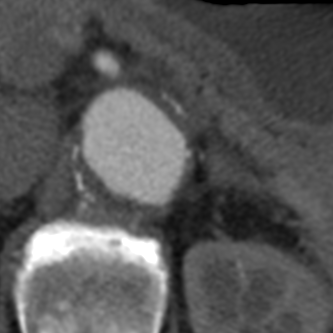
Transverse CT angiogram image through the aorta.
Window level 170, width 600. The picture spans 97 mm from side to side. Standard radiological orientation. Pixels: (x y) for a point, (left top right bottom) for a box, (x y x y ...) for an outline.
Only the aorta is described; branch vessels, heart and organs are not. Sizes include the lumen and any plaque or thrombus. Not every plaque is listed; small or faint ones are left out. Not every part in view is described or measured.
Findings:
Aorta (76 82 194 216): aneurysm, measuring 40 by 33 mm. Contrast-filled lumen: outline (115 89 139 93 185 139 183 170 164 203 141 203 127 193 113 191 83 154 85 114 106 91), about 240 HU. Non-calcified wall material: outline (81 158 107 188 141 204 151 204 151 209 135 216 115 216 100 210 85 191 79 173 83 170 78 163), along the right posterior wall; outline (129 82 148 82 164 89 181 108 185 131 177 129 139 92 127 90), on the left anterior side.
Conclusion:
Aneurysm of the aorta. Non-calcified plaque or thrombus.